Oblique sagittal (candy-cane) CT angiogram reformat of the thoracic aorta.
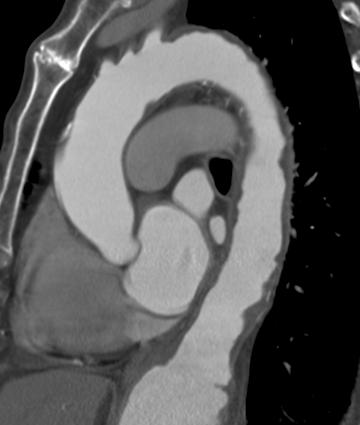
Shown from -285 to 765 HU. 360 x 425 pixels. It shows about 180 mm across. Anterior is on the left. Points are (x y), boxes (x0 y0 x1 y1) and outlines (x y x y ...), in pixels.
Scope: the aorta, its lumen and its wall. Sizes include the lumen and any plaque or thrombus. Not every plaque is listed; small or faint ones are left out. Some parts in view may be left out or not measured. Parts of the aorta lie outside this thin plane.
Findings:
Aorta from the ascending part to the descending thoracic part (55 33 290 346): not aneurysmal, dissected or narrowed, greatest width here about 32 mm. Non-calcified wall material: (252 311); (283 160); (284 213).
Aorta from the descending thoracic part to the diaphragm (106 341 235 424): aneurysm, cut off-center by this plane. Non-calcified wall material: outline (142 373 144 375 130 393 119 424 107 424 109 417 107 409 110 409 117 400 120 391 124 391); outline (178 341 180 345 166 366 154 366 153 364 162 356 164 350 172 347); (225 388).
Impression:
Aneurysm of the descending aorta. Non-calcified plaque or thrombus.